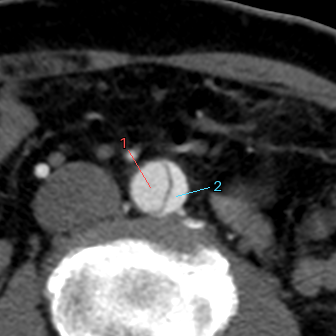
Axial CT angiogram image of the abdomen.
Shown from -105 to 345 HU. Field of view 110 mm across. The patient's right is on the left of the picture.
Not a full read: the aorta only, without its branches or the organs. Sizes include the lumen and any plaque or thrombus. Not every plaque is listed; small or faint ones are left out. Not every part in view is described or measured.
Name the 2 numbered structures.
1. True lumen of the abdominal aorta.
2. False lumen of the abdominal aorta.
Dissection of the abdominal aorta.